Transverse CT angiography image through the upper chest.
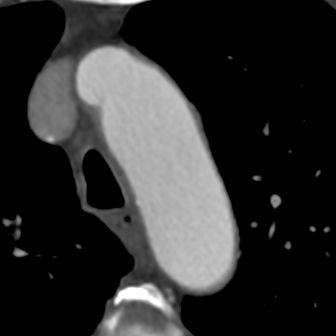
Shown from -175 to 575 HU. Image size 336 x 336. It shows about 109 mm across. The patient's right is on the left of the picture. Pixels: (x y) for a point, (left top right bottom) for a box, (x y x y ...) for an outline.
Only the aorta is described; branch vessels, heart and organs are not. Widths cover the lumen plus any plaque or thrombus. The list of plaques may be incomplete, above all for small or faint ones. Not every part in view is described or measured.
Aorta:
Aortic arch outline (100 50 121 50 135 62 156 70 177 91 192 118 221 185 231 221 229 267 206 286 183 284 160 263 143 209 127 199 131 180 106 137 104 110 98 102 88 102 79 94 77 73): single lumen, without aneurysm or stenosis, seen along its length, about 27 mm in width.
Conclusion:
No aneurysm, dissection or stenosis here.